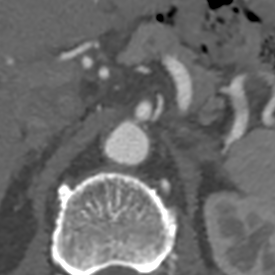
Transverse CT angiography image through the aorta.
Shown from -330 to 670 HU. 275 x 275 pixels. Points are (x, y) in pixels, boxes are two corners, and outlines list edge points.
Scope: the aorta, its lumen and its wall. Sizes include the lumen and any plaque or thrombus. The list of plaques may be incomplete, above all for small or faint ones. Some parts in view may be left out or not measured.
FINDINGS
Aorta (106, 123)-(147, 163): not aneurysmal, dissected or narrowed.
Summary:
No aneurysm, dissection or stenosis here.